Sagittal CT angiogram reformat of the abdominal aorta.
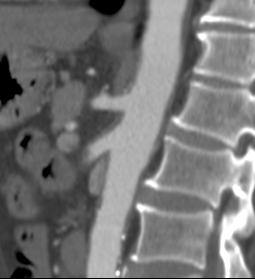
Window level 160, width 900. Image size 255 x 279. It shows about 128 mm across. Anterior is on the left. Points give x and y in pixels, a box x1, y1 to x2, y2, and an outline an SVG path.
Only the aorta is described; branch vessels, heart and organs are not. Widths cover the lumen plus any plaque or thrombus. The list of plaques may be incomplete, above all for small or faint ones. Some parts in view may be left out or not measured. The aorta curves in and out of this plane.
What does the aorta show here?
Aorta from the descending thoracic part to the abdominal part outline M150 0H192L191 20L184 24L187 42L179 46V65L153 153L137 177L116 277H87L90 234L97 217L94 202L102 195L114 132L125 115V91L136 82Z: not aneurysmal, dissected or narrowed, up to about 20 mm wide on this picture. Non-calcified plaque or thrombus: (x=98, y=203); outline M188 0H192L193 5L187 14L190 20L184 24L187 34L184 39L185 43L181 45V19Z.